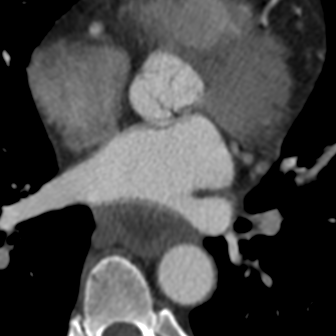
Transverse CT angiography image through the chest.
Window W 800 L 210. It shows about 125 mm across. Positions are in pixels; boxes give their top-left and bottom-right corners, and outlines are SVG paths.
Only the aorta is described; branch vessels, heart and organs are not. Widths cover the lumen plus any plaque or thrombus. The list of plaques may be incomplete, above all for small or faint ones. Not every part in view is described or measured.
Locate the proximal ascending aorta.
x1=130 y1=53 x2=201 y2=122.
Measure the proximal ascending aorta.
About 23 mm wide, cut at a slant.
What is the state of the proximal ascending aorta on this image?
Unremarkable.
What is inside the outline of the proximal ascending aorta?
Patent lumen: near 340 HU.
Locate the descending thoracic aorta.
x1=159 y1=245 x2=212 y2=302.
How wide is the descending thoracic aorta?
Measuring 22 by 20 mm.
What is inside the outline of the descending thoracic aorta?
Patent lumen: near 340 HU.
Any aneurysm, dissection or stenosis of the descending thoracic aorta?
Unremarkable.